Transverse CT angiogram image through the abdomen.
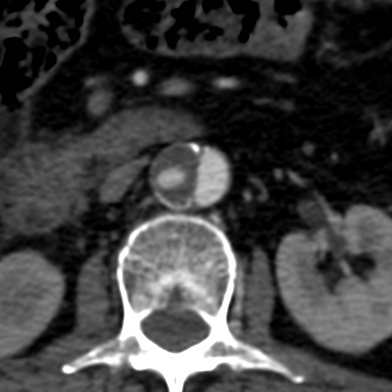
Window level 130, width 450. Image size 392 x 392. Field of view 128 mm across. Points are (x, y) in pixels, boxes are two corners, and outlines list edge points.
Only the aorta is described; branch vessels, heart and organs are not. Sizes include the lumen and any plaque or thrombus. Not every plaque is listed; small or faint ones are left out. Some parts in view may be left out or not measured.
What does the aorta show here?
Abdominal aorta outline (184, 143) (211, 147) (224, 160) (228, 166) (226, 188) (215, 201) (203, 207) (172, 210) (155, 193) (153, 165) (165, 149): dissection, with two lumens, about 24 mm across. True lumen: outline (212, 151) (226, 164) (226, 188) (215, 201) (197, 205) (194, 191) (198, 168), along the left wall. False lumen: (170, 177), on the right side, about 190 HU. Non-calcified plaque or thrombus: outline (184, 143) (199, 155) (197, 178) (187, 202) (175, 203) (163, 195) (161, 189) (180, 184) (186, 174) (174, 166) (154, 175) (153, 165) (165, 149), on the right anterior side. Calcified plaque: (195, 148), on the anterior side.